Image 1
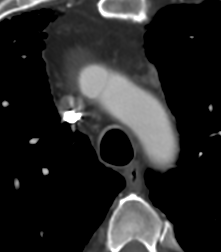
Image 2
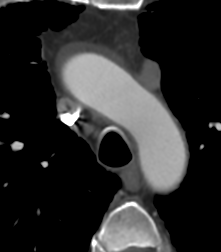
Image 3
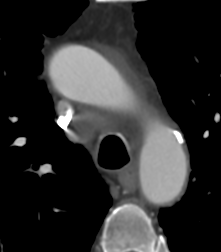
CT angiography of the aorta, axial stack going downward.
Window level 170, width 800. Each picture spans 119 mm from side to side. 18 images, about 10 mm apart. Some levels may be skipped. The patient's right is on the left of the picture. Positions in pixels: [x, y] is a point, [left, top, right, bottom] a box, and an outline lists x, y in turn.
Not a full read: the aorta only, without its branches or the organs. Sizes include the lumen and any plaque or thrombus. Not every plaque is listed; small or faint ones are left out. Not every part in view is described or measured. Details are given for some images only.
Image 1. Aortic arch outline [90, 66, 99, 66, 109, 74, 123, 77, 151, 96, 160, 105, 172, 136, 171, 156, 167, 160, 158, 161, 155, 159, 147, 151, 146, 146, 130, 125, 113, 114, 97, 96, 89, 96, 82, 91, 81, 73]: single lumen, without aneurysm or stenosis, cut lengthwise, about 19 mm wide.
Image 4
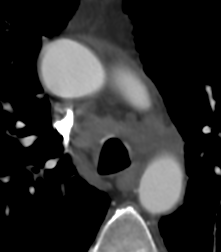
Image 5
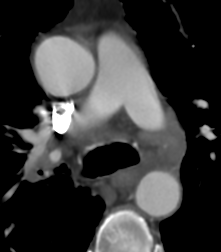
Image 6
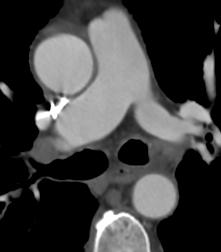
Image 6. Ascending aorta [35, 35, 91, 93]: no aneurysm, dissection or stenosis, about 31 mm across. Descending aorta [135, 175, 174, 216]: single lumen, without aneurysm or stenosis, about 22 mm across.
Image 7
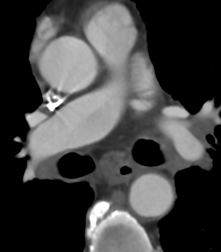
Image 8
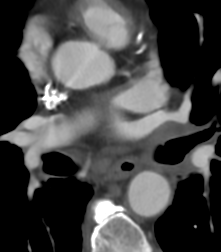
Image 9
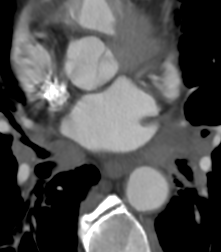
Image 9. Descending aorta [127, 167, 166, 210]: no aneurysm, dissection or stenosis, 23 x 22 mm.
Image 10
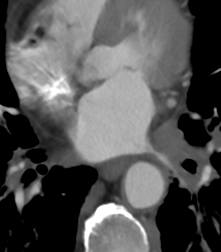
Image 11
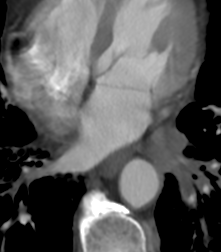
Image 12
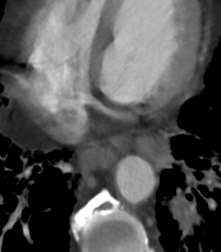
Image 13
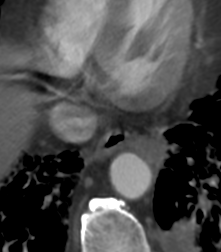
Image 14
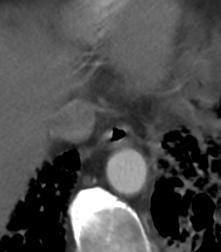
Image 10. Descending aorta [121, 162, 167, 210]: not aneurysmal, dissected or narrowed, diameter about 25 mm. Patent lumen: [143, 185]. Non-calcified plaque or thrombus: [123, 190], on the right side; [164, 179], along the left wall.
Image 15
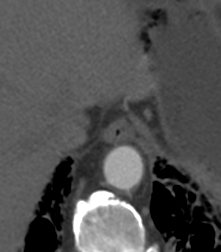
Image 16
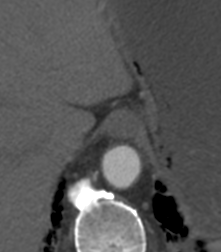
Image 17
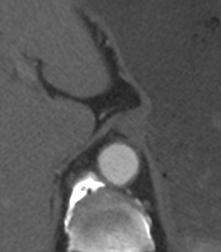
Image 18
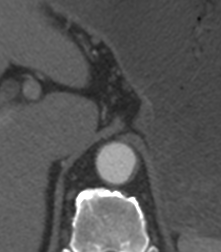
Image 16. Aorta [104, 143, 137, 185]: not aneurysmal, dissected or narrowed, short axis about 18 mm (oblique cut). Non-calcified plaque or thrombus: [114, 146], on the right anterior side.
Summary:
No aneurysm, dissection or stenosis on these images. Atherosclerosis, with calcified plaque and non-calcified plaque or thrombus.